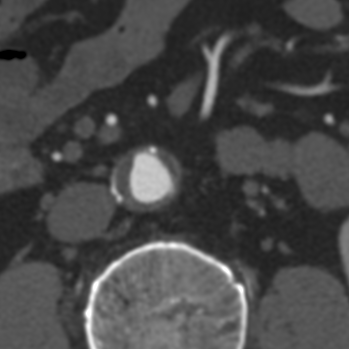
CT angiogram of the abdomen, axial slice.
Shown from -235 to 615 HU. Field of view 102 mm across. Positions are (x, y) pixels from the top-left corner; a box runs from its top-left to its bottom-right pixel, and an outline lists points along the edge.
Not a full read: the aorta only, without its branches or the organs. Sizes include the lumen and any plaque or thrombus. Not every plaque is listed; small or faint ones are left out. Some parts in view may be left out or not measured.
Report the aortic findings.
Abdominal aorta: (114, 146)-(178, 207)
- finding: wall thickening from plaque or thrombus, without a tight stenosis
- size: about 18 mm across
- lumen: outline (140, 151) (155, 153) (173, 181) (173, 191) (154, 203) (140, 203) (130, 193) (130, 170) (135, 153), 55% of the cross-section, about 420 HU
- non-calcified plaque or thrombus: outline (128, 154) (133, 157) (132, 167) (129, 184) (123, 188) (117, 169), on the right side, near 30 HU